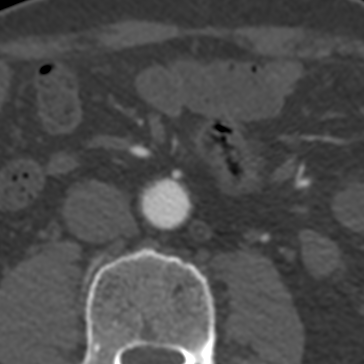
Axial CT angiography image of the abdomen.
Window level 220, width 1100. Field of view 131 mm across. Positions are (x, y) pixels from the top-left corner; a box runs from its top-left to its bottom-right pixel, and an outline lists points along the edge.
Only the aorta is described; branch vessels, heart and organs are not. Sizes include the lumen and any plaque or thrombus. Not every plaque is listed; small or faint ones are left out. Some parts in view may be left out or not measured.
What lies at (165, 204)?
Lumen of the abdominal aorta.
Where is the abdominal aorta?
Outline (162, 180) (175, 182) (188, 199) (186, 216) (171, 227) (153, 224) (143, 212) (143, 195).
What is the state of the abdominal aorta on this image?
Single lumen, without aneurysm or stenosis.
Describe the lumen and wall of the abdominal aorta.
Lumen: near 430 HU.
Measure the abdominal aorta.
Measuring 17 by 17 mm.